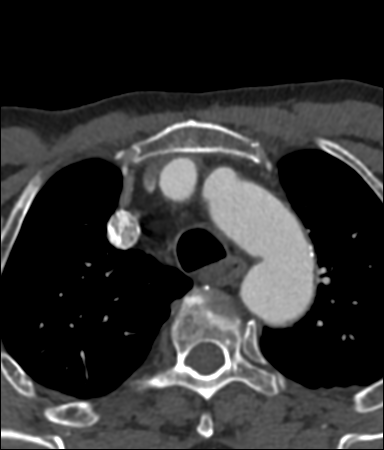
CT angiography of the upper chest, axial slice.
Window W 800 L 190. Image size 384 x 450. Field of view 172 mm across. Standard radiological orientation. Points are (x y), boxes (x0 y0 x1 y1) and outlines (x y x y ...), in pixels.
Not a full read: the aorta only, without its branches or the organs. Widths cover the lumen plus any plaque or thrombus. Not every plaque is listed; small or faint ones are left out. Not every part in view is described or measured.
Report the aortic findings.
Aortic arch outline (218 168 230 168 240 180 260 186 276 198 294 217 303 237 314 251 312 295 303 311 284 323 265 321 255 314 242 298 242 283 249 270 258 264 261 258 242 248 212 218 209 202 203 196 203 189 207 177): no aneurysm, dissection or stenosis, cut lengthwise, about 29 mm wide. Calcified plaque: (311 254).